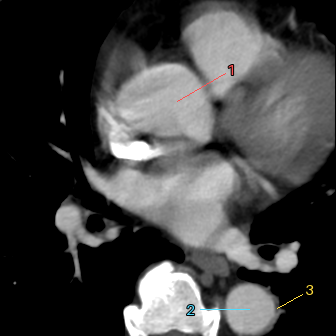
CT angiogram of the chest, axial slice.
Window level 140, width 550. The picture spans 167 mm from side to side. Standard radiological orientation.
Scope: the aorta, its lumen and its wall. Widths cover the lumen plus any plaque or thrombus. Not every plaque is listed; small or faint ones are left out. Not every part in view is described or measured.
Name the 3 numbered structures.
1. Lumen of the proximal ascending aorta.
2. Lumen of the descending thoracic aorta.
3. Non-calcified wall material in the descending thoracic aorta.
Borderline calibre of the proximal ascending aorta. Atherosclerosis, with non-calcified plaque or thrombus.